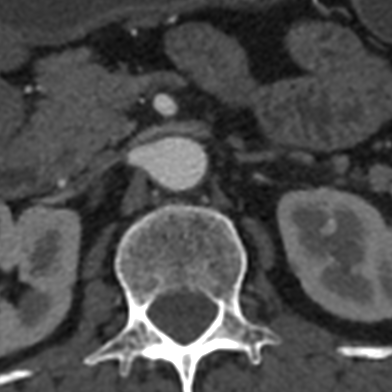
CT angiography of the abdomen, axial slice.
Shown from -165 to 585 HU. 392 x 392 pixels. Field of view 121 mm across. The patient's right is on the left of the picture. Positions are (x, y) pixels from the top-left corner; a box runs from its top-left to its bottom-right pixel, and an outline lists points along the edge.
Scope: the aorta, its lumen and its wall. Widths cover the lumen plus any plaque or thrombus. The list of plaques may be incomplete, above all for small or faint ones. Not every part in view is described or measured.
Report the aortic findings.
Abdominal aorta (143, 139)-(203, 188): no aneurysm, dissection or stenosis, about 15 mm wide, cut at a slant.